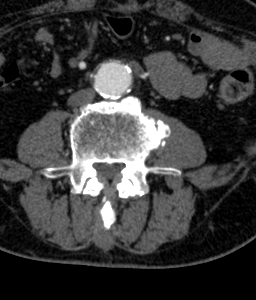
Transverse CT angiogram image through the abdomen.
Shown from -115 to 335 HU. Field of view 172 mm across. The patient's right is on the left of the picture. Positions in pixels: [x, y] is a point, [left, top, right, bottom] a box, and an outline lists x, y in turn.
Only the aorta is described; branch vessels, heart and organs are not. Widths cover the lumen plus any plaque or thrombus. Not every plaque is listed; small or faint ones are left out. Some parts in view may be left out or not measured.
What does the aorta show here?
Abdominal aorta: outline [110, 62, 118, 62, 121, 65, 126, 65, 130, 69, 129, 90, 123, 92, 117, 98, 104, 97, 94, 88, 95, 74, 103, 64]
- finding: single lumen, without aneurysm or stenosis
- size: about 25 mm across
- calcified plaque: [105, 96], on the posterior side; [128, 90], on the left posterior side; [129, 70], on the left anterior side